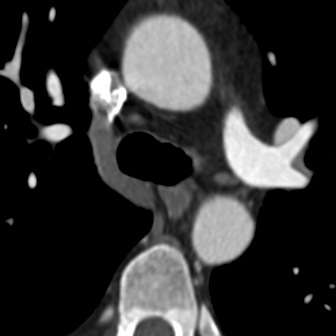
Axial CT angiography image of the chest.
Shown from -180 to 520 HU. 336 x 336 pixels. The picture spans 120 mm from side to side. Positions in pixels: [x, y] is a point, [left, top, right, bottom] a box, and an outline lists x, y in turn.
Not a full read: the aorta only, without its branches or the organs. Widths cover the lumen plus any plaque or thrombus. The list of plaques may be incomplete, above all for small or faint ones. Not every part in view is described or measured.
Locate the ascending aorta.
[123, 17, 210, 108].
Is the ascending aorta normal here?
Not aneurysmal, dissected or narrowed.
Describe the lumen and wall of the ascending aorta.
Contrast-filled lumen: near 330 HU.
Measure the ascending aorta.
About 33 mm across.
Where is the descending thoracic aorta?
[193, 198, 252, 262].
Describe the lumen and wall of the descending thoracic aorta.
Contrast-filled lumen: about 320 HU.
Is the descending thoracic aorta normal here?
Unremarkable.
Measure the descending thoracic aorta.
Measuring 24 by 21 mm.